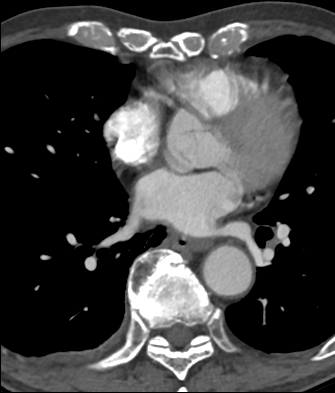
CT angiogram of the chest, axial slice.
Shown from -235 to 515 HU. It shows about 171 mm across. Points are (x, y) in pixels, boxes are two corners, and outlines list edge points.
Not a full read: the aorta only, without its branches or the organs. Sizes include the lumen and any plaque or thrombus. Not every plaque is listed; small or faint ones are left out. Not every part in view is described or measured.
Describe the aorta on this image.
[{"segment": "descending aorta", "location": "(203, 246)-(251, 295)", "finding": "not aneurysmal, dissected or narrowed", "size": "diameter about 25 mm", "patent lumen": "about 260 HU"}]